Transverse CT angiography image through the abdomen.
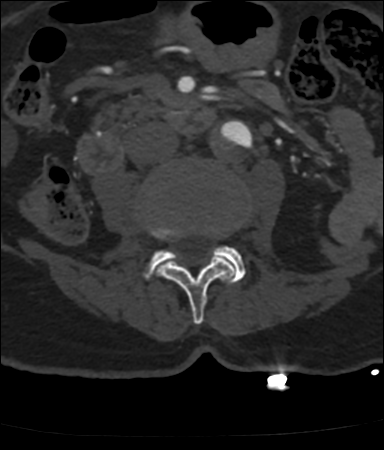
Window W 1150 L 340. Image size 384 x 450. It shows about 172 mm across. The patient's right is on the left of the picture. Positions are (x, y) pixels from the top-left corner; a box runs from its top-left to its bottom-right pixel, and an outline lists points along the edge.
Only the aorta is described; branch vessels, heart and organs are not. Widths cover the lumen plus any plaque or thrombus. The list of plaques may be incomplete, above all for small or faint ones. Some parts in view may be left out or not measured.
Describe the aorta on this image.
[{"segment": "abdominal aorta", "location": "outline (228, 122) (242, 122) (251, 134) (251, 144) (236, 158) (219, 155) (212, 146) (213, 134)", "finding": "dissection", "size": "18 x 16 mm", "true lumen": "(235, 131), on the left anterior side, near 530 HU", "false lumen": "outline (215, 132) (225, 141) (242, 147) (245, 152) (236, 158) (219, 155) (212, 146) (212, 136), along the right posterior wall, near 100 HU"}]